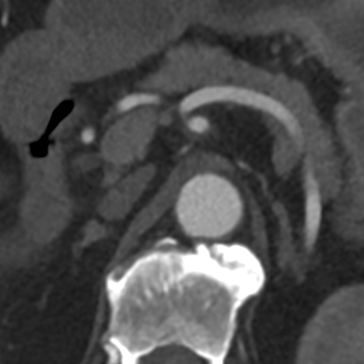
CT angiography of the aorta, axial slice.
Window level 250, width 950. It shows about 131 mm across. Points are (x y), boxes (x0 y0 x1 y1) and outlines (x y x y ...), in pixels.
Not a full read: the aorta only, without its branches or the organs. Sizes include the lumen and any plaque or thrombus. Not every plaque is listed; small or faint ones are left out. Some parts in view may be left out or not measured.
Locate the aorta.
(177 175 241 237).
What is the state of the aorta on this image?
Single lumen, without aneurysm or stenosis.
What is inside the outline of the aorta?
Patent lumen: about 380 HU.
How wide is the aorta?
23 x 23 mm.